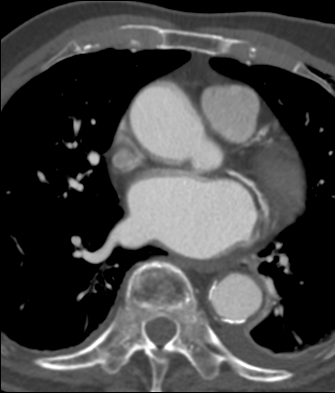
Transverse CT angiography image through the chest.
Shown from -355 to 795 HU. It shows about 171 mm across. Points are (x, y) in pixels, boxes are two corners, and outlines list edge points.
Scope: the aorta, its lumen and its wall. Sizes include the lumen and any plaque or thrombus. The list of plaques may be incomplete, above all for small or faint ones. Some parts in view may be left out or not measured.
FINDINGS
Ascending aorta (130, 83)-(222, 172): single lumen, without aneurysm or stenosis, about 32 mm wide, cut at a slant. Lumen: near 490 HU.
Descending thoracic aorta (207, 270)-(265, 328): not aneurysmal, dissected or narrowed, measuring 30 by 30 mm. Lumen: outline (236, 273) (246, 275) (256, 283) (261, 291) (261, 303) (249, 316) (220, 315) (212, 305) (215, 291) (226, 276), about 430 HU. Non-calcified wall material: outline (261, 304) (264, 305) (264, 308) (257, 319) (249, 324) (249, 317), on the left posterior side, near 60 HU. Wall calcification: (213, 287), along the right wall; (230, 321), along the posterior wall.
IMPRESSION
No aneurysm, dissection or stenosis here. Calcified and non-calcified wall material.